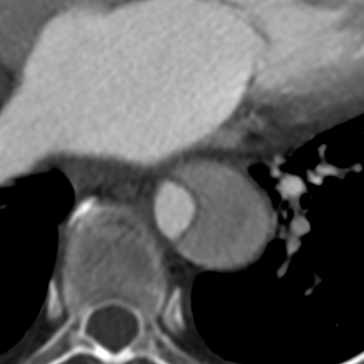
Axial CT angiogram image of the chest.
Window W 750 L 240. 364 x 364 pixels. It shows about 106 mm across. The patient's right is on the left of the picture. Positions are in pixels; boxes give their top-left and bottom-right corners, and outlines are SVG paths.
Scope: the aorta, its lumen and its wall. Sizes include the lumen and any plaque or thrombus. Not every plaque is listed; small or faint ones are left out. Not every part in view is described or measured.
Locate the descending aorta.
x1=154 y1=162 x2=268 y2=267.
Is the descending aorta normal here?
Dissection, with two lumens.
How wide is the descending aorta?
Measuring 35 by 29 mm.
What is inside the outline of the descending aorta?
True lumen: (x=173, y=207), along the right wall, about 360 HU. False lumen: outline M203 162L224 164L240 173L259 195L268 215L266 238L244 262L230 267H206L177 250V243L200 215L190 166Z, on the left side, about 170 HU.